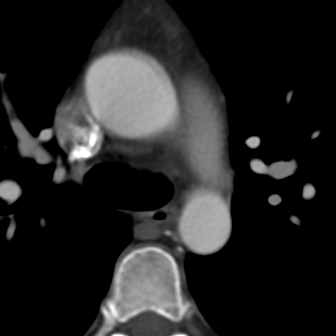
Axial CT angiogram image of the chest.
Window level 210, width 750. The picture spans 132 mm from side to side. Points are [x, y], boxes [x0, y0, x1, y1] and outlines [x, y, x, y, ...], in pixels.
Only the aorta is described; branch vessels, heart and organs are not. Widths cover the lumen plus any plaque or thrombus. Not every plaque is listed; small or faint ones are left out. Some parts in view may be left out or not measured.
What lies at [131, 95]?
Contrast-filled lumen of the ascending aorta.
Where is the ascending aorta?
[86, 55, 176, 136].
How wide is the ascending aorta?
About 31 mm wide, cut at a slant.
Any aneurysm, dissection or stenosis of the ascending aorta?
Not aneurysmal, dissected or narrowed.
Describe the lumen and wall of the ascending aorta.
Contrast-filled lumen: near 320 HU.
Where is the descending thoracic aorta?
[181, 191, 229, 251].
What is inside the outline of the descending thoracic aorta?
Contrast-filled lumen: near 330 HU.
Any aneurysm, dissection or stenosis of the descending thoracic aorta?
Unremarkable.
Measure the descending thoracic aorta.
About 19 mm wide, cut at a slant.